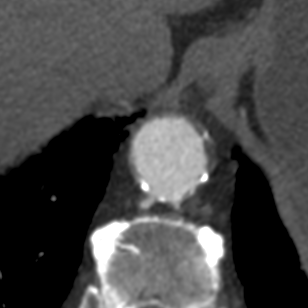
CT angiography of the aorta, axial slice.
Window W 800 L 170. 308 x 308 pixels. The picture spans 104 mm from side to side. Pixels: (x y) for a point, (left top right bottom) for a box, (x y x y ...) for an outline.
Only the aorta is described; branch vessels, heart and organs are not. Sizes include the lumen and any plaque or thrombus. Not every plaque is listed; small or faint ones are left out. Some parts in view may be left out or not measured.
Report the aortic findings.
[{"segment": "aorta", "location": "(131 120 211 200)", "finding": "no aneurysm, dissection or stenosis", "size": "diameter about 28 mm", "lumen": "(168 155)", "non-calcified wall material": "(206 146), on the left anterior side, about 50 HU", "calcified plaque": "(162 198), on the posterior side; (204 178), along the left posterior wall"}]